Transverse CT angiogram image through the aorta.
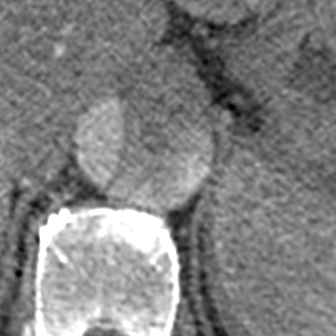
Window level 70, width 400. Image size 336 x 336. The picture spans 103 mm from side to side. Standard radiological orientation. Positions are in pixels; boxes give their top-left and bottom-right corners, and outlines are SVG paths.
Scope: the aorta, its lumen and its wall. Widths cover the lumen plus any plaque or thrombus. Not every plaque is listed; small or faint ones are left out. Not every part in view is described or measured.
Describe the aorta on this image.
Aorta outline M140 81L160 83L175 90L193 108L211 143L206 183L179 205L162 211L114 205L107 191L81 167L76 156L78 119L98 99L123 85Z: dissected and aneurysmal, measuring 42 by 38 mm. True lumen: outline M109 97L117 99L123 108V136L108 176L100 184L78 162L76 152L81 147L76 143V130L78 119L88 114L98 99L105 101Z, along the right wall, about 130 HU. False lumen: outline M195 131L208 137L211 149L204 152L211 160L185 184L199 185L180 204L131 208L107 193L138 164L134 186L151 180L153 197L166 182L159 173L172 175L167 161L199 149Z, along the left posterior wall, near 120 HU. Non-calcified wall material: outline M140 81L175 90L193 108L198 124L169 143L178 146V153L166 150L158 158L164 169L139 184L135 180L146 174L150 155L142 150L145 161L134 167L120 160L124 107L109 95Z, on the anterior side, about 40 HU.